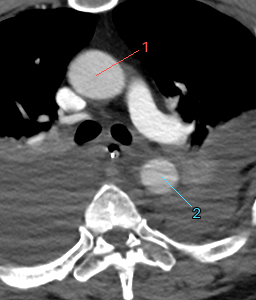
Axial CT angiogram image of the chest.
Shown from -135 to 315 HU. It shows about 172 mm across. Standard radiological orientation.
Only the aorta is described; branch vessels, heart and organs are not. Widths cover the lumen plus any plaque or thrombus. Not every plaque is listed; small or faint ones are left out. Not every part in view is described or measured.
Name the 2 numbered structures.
1. Contrast-filled lumen of the ascending aorta.
2. Contrast-filled lumen of the descending aorta.
Borderline calibre of the ascending aorta.